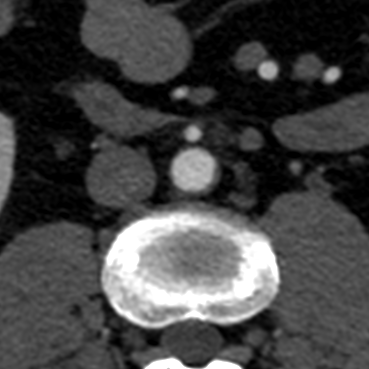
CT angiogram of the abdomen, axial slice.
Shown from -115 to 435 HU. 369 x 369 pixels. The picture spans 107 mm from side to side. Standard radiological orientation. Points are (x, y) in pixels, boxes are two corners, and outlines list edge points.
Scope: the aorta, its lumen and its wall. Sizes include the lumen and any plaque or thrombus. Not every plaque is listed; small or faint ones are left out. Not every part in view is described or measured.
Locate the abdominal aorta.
(175, 151)-(211, 187).
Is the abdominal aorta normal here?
Unremarkable.
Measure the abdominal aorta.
11 x 11 mm.
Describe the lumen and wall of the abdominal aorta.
Contrast-filled lumen: near 260 HU.